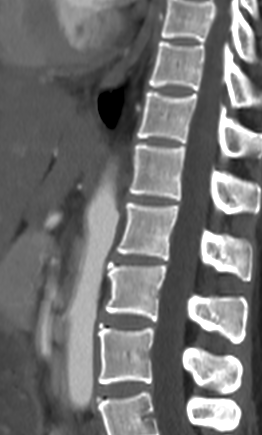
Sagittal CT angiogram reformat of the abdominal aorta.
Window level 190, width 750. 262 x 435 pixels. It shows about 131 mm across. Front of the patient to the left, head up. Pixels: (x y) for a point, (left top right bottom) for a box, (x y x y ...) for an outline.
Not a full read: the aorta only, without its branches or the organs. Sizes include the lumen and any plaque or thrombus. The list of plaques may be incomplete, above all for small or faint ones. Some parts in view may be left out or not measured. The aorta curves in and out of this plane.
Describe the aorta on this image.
[{"segment": "abdominal aorta", "location": "outline (105 179 111 179 118 215 97 292 92 331 92 391 85 405 76 405 68 391 68 309 80 279 86 246 82 236 89 229 89 206)", "finding": "no aneurysm, dissection or stenosis", "size": "only partly in this plane"}]